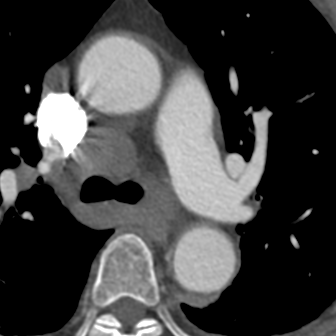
Transverse CT angiography image through the chest.
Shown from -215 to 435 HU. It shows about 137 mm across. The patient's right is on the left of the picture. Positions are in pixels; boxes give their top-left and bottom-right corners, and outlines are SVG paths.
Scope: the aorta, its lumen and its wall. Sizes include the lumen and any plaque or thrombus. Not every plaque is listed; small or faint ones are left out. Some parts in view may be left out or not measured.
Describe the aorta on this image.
Ascending aorta outline M106 36L132 38L144 46L157 61L160 73L159 93L144 108L127 113H106L94 108L79 94V64L90 47Z: no aneurysm, dissection or stenosis, 34 x 32 mm. Contrast-filled lumen: near 260 HU.
Descending aorta outline M199 226H208L223 234L231 242L235 256L233 272L228 281L220 289L209 293L184 288L171 276L168 268L171 243L183 231Z: single lumen, without aneurysm or stenosis, 28 x 27 mm. Non-calcified plaque or thrombus: (x=171, y=255), on the right side.